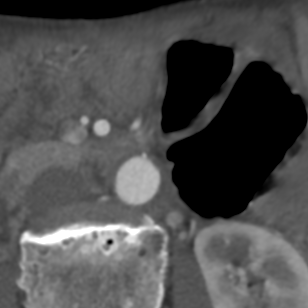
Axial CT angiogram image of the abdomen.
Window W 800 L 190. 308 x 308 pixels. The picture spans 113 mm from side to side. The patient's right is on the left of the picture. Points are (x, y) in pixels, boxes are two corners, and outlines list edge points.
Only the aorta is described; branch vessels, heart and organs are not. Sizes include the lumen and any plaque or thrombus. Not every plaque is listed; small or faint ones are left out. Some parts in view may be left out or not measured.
Findings:
Abdominal aorta outline (133, 157) (145, 157) (159, 172) (155, 193) (140, 204) (129, 204) (116, 191) (118, 170): single lumen, without aneurysm or stenosis, measuring 18 by 16 mm. Lumen: about 350 HU.
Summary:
No aneurysm, dissection or stenosis here.